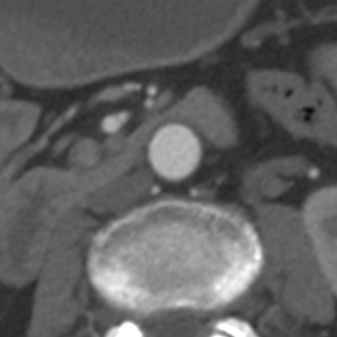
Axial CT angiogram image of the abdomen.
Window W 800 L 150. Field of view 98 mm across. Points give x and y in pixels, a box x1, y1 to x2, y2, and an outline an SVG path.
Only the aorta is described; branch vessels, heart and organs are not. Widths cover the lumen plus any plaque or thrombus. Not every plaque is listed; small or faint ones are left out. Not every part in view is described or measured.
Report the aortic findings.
Abdominal aorta x1=151 y1=126 x2=196 y2=176: single lumen, without aneurysm or stenosis, about 14 mm across.